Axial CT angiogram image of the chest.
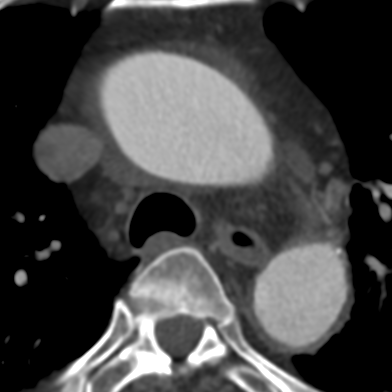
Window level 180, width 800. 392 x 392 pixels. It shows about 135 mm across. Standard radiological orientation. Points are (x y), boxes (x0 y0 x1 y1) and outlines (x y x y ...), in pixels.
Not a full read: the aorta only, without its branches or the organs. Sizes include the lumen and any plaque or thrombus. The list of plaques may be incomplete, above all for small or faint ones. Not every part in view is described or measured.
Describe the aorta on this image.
Ascending aorta outline (144 53 168 53 196 60 228 78 248 98 271 138 271 158 259 178 242 184 181 182 144 170 121 149 103 113 101 86 112 66 126 57): wider than usual, about 41 mm wide, cut at a slant.
Descending aorta outline (313 243 329 243 341 249 345 300 335 320 318 341 298 351 282 351 259 337 249 318 249 302 257 278 272 259 294 247): no dissection or stenosis seen; the true width is hard to judge on this cut, about 30 mm wide, cut at a slant. Non-calcified plaque or thrombus: (263 335), on the right posterior side.